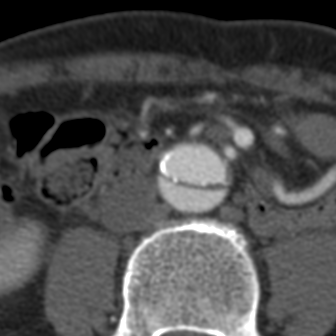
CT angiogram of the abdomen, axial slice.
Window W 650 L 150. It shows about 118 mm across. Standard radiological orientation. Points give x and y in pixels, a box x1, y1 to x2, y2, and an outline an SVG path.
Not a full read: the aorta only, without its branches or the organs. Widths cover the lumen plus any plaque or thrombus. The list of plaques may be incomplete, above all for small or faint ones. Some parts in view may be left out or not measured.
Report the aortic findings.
Abdominal aorta x1=160 y1=146 x2=227 y2=210: dissected, with a true and a false lumen, diameter about 24 mm. True lumen: outline M177 146L208 148L225 167V177L216 183L192 187L174 176L171 173L173 167L167 160L171 150Z, along the anterior wall. False lumen: outline M161 180H166L167 186H183L204 192L222 190L223 195L206 210H181L163 196Z, on the posterior side, near 270 HU. Wall calcification: (x=162, y=166), along the right wall.